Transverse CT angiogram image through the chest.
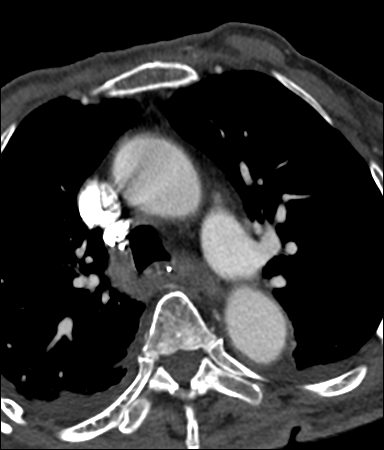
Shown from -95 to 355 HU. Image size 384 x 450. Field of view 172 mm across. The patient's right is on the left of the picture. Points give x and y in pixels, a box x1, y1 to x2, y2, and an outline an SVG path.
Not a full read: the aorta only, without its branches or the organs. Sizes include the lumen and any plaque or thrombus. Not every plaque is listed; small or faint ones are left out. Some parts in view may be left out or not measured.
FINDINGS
Ascending aorta x1=114 y1=138 x2=198 y2=215: no aneurysm, dissection or stenosis, short axis about 31 mm (oblique cut). Lumen: about 210 HU.
Descending thoracic aorta x1=227 y1=290 x2=284 y2=360: no aneurysm, dissection or stenosis, about 24 mm wide, cut at a slant.
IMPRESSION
No aneurysm, dissection or stenosis here.